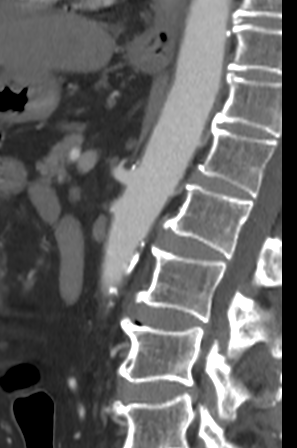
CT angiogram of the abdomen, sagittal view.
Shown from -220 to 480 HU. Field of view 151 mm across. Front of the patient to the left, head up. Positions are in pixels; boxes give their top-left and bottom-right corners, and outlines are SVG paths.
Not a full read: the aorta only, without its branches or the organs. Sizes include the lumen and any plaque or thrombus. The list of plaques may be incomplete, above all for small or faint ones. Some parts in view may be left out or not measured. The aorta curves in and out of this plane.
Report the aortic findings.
Aorta from the descending thoracic part to the abdominal part: outline M194 0H231L219 102L207 113L190 163L153 216L144 245L132 249L138 261L125 277L107 282L106 244L132 167L139 166L169 86L177 81L186 7Z
- finding: single lumen, without aneurysm or stenosis
- size: up to about 23 mm wide on this picture
- non-calcified plaque or thrombus: (x=217, y=97); (x=228, y=22)
- wall calcification: (x=133, y=167); (x=135, y=259); (x=142, y=244); (x=228, y=33)